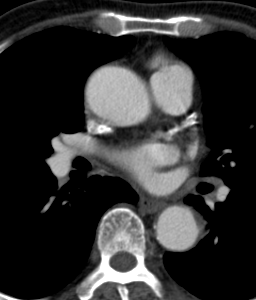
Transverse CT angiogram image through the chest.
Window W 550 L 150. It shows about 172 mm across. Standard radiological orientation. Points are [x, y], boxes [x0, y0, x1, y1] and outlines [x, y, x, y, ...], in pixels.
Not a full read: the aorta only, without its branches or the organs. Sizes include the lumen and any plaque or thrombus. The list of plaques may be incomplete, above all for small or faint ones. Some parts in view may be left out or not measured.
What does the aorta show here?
Ascending aorta: [87, 67, 148, 124]
- finding: borderline in width, below aneurysm size; no dissection or stenosis
- size: short axis about 35 mm (oblique cut)
- lumen: about 270 HU
Descending thoracic aorta: [155, 207, 197, 249]
- finding: single lumen, without aneurysm or stenosis
- size: 30 x 28 mm
- lumen: near 250 HU